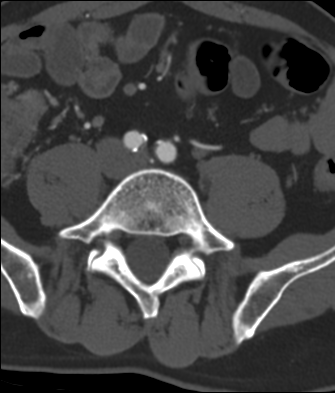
Transverse CT angiogram image through the lower abdomen.
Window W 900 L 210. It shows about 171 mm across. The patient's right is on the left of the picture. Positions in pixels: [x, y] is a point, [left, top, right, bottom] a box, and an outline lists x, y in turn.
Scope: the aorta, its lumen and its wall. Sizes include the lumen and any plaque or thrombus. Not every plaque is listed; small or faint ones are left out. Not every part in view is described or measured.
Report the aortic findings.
Left iliac artery outline [160, 141, 167, 141, 175, 147, 175, 157, 172, 160, 164, 161, 157, 155, 157, 144]: no aneurysm, dissection or stenosis, short axis about 10 mm (oblique cut).